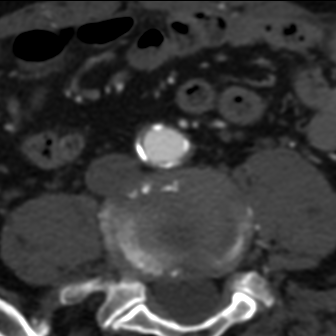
CT angiography of the abdomen, axial slice.
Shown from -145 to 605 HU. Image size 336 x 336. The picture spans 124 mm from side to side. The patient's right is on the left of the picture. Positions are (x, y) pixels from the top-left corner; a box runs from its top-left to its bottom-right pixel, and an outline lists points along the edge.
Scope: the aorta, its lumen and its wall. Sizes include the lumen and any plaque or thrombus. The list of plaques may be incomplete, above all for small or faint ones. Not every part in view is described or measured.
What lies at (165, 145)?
Patent lumen of the abdominal aorta.
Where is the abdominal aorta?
(139, 123)-(194, 168).
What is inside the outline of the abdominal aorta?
Patent lumen: about 380 HU. Wall calcification: (140, 150), along the right posterior wall.
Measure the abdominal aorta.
Short axis about 15 mm (oblique cut).
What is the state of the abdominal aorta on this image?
Single lumen, without aneurysm or stenosis.